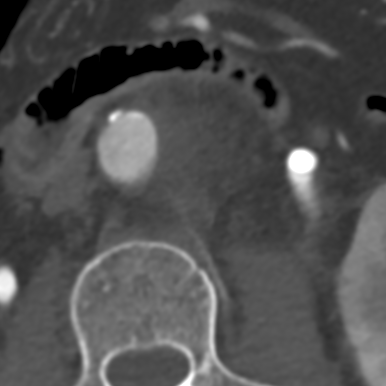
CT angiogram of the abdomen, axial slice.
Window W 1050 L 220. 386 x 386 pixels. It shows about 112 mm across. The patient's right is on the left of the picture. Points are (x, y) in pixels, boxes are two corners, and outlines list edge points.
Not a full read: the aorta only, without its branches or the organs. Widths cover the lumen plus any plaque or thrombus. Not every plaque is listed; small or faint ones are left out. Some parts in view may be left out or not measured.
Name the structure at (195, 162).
Non-calcified wall material in the abdominal aorta.
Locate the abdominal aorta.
(99, 102)-(238, 216).
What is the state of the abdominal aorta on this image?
Aneurysmal dilatation.
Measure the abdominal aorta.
42 x 32 mm.
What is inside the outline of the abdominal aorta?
Contrast-filled lumen: outline (131, 119) (156, 131) (156, 157) (141, 177) (120, 181) (101, 167) (99, 137) (104, 130) (121, 127) (122, 120), on the right side. Non-calcified wall material: outline (180, 102) (201, 104) (220, 118) (234, 137) (238, 155) (229, 193) (215, 207) (190, 216) (164, 214) (150, 207) (134, 188) (134, 180) (141, 178) (157, 157) (157, 131) (147, 110), on the left side, near 10 HU. Wall calcification: (113, 117), on the right anterior side.